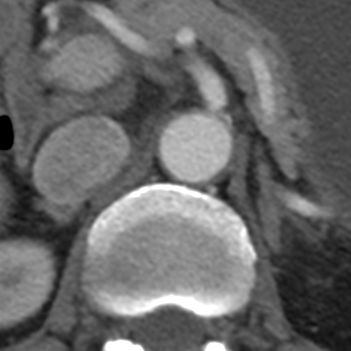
Axial CT angiogram image of the abdomen.
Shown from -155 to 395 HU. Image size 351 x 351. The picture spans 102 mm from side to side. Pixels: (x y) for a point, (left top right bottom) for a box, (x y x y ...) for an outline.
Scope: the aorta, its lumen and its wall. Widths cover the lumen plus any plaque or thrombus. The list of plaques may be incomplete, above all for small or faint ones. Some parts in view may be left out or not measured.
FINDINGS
Abdominal aorta (159 110 231 182): no aneurysm, dissection or stenosis, measuring 23 by 20 mm.
Summary:
No aneurysm, dissection or stenosis here.